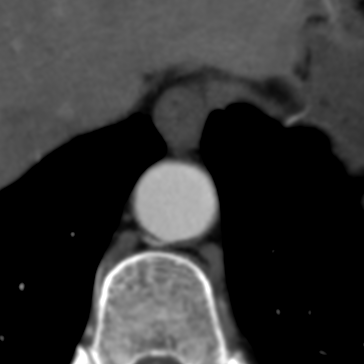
Axial CT angiography image of the chest.
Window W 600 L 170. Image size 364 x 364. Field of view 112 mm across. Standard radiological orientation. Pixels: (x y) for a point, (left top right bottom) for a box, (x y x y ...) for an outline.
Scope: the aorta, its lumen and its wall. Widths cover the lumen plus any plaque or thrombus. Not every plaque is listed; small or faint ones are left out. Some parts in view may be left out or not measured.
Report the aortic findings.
[{"segment": "descending thoracic aorta", "location": "(136 164 214 241)", "finding": "not aneurysmal, dissected or narrowed", "size": "24 x 24 mm"}]